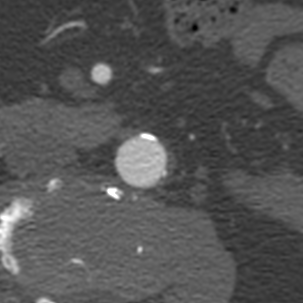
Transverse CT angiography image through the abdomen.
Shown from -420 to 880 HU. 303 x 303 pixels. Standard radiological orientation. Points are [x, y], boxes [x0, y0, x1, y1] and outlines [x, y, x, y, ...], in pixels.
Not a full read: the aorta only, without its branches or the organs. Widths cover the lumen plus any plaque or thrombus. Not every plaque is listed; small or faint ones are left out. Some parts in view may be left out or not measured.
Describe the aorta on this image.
Abdominal aorta: [117, 132, 176, 188]
- finding: not aneurysmal, dissected or narrowed
- lumen: outline [136, 140, 154, 143, 156, 150, 164, 151, 164, 172, 148, 186, 129, 184, 117, 170, 119, 149, 127, 141, 134, 143]
- non-calcified wall material: [170, 162], along the left wall
- calcified plaque: [150, 137], along the anterior wall